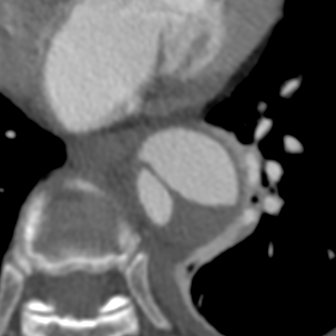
CT angiography of the chest, axial slice.
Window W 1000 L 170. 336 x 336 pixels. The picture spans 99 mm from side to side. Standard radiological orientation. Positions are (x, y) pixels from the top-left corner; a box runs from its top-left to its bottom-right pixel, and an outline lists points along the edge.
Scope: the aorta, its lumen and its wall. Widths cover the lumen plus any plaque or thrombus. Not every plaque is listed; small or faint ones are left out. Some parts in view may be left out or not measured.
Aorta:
Descending thoracic aorta (137, 130)-(237, 243): dissected, with a true and a false lumen, measuring 35 by 29 mm. True lumen: (156, 200), on the right side, near 360 HU. False lumen: outline (166, 130) (199, 132) (227, 153) (237, 177) (237, 196) (232, 204) (204, 204) (186, 198) (142, 158) (142, 147), along the anterior wall, near 340 HU. Non-calcified wall material: outline (175, 192) (195, 208) (225, 208) (233, 210) (234, 215) (224, 218) (223, 229) (206, 243) (170, 243) (165, 238) (165, 226) (174, 222) (178, 211), along the posterior wall.
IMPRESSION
Dissection of the descending thoracic aorta.